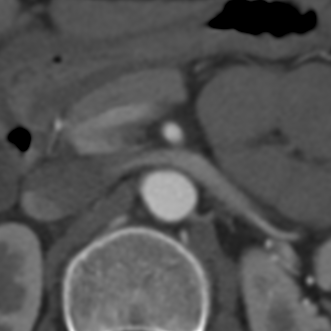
Transverse CT angiography image through the abdomen.
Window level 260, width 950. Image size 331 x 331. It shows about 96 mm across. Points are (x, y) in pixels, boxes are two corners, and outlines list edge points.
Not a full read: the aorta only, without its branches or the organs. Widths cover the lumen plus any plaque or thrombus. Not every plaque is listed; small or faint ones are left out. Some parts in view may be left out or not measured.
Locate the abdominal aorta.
Outline (157, 170) (180, 173) (194, 189) (192, 208) (178, 220) (159, 218) (142, 196) (142, 181).
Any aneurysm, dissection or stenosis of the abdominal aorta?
Normal.
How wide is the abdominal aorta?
Measuring 16 by 14 mm.
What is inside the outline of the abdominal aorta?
Patent lumen: about 440 HU.